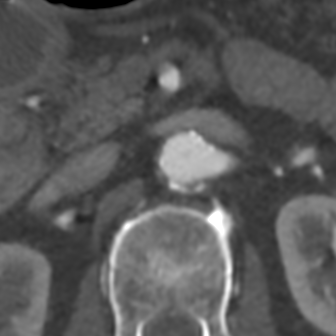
Transverse CT angiography image through the abdomen.
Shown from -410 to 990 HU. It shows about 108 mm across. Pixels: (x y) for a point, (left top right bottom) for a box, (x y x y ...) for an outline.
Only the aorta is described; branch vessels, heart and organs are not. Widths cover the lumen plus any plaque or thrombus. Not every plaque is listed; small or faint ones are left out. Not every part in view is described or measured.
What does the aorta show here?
Abdominal aorta: (159 129 221 193)
- finding: single lumen, without aneurysm or stenosis
- size: about 20 mm across
- patent lumen: outline (184 132 200 144 208 144 210 154 220 152 221 163 214 174 180 184 170 181 172 173 163 151 170 137)